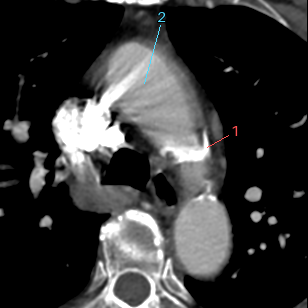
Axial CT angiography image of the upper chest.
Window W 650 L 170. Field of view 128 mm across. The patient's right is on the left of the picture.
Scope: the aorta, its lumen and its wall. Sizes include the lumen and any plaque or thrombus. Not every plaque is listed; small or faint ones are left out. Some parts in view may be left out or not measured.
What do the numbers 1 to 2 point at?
1. Wall calcification in the aortic arch.
2. Lumen of the aortic arch.
No aneurysm, dissection or stenosis here. Atherosclerosis, with calcified plaque.